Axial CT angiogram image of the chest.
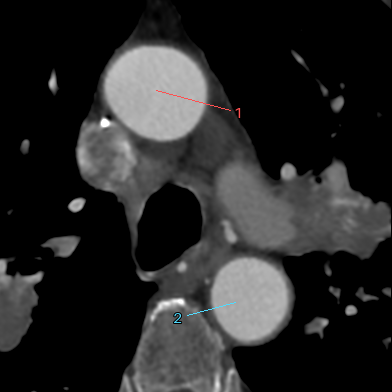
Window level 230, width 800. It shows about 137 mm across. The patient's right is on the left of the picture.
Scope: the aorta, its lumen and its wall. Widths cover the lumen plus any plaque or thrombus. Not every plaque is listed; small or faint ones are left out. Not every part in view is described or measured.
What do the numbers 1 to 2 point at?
1. Lumen of the ascending aorta.
2. Lumen of the descending thoracic aorta.
Borderline calibre of the ascending aorta.